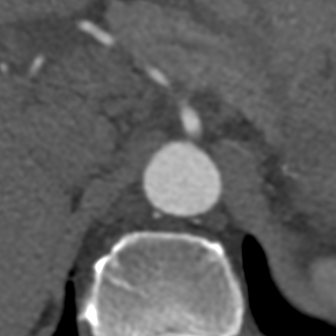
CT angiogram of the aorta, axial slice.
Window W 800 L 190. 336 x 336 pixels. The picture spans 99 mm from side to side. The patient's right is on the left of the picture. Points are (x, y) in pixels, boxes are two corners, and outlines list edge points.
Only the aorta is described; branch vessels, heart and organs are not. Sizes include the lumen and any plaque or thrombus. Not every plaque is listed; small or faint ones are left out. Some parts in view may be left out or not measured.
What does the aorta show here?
Aorta (143, 142)-(219, 215): single lumen, without aneurysm or stenosis, about 22 mm across.